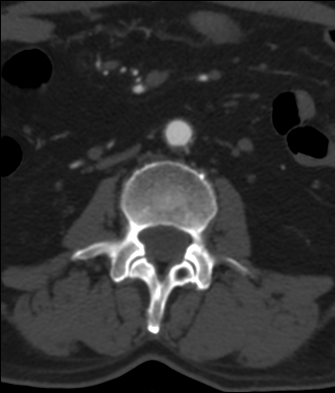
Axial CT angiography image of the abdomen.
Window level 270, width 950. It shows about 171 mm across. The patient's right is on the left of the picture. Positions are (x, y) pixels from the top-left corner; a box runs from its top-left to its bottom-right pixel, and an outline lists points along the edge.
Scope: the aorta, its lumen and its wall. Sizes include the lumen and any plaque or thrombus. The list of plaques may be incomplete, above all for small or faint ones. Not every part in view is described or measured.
Findings:
Abdominal aorta (165, 119)-(194, 148): no aneurysm, dissection or stenosis, diameter about 16 mm. Patent lumen: outline (173, 121) (181, 121) (189, 126) (192, 133) (185, 144) (168, 142) (165, 130).
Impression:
No aneurysm, dissection or stenosis here.